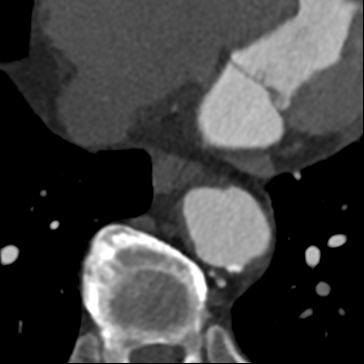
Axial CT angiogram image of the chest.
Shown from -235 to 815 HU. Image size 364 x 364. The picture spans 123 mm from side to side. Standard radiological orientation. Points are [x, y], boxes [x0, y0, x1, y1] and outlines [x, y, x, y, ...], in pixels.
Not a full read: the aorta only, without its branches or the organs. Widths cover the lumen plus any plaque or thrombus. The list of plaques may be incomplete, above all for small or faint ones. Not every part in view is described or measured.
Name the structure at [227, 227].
Lumen of the descending thoracic aorta.
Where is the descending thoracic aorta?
Outline [200, 188, 238, 188, 246, 192, 262, 212, 268, 226, 268, 242, 260, 254, 246, 262, 242, 272, 230, 272, 224, 266, 210, 264, 198, 254, 186, 222, 184, 198].
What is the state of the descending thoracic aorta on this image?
No aneurysm, dissection or stenosis.
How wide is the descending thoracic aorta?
About 29 mm across.
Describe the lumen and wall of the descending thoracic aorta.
Lumen: near 440 HU. Calcified plaque: [234, 267], on the posterior side.